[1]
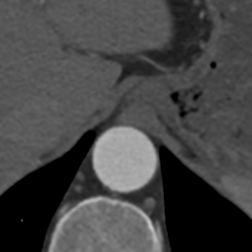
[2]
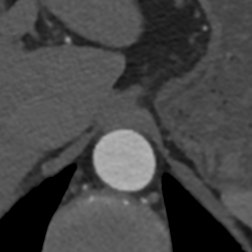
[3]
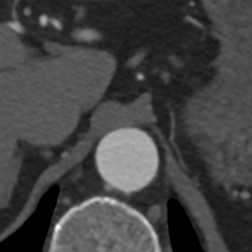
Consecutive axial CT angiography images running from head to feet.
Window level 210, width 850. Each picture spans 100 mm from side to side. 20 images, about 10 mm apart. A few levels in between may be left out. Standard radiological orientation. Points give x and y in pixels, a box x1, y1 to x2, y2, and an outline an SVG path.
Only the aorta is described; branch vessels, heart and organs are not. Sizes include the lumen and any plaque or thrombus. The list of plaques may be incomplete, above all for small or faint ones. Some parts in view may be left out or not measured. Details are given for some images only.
Image 3. Aorta x1=97 y1=129 x2=155 y2=189: no aneurysm, dissection or stenosis, about 24 mm across.
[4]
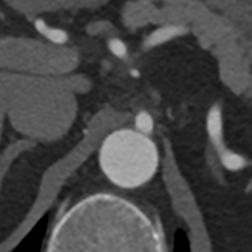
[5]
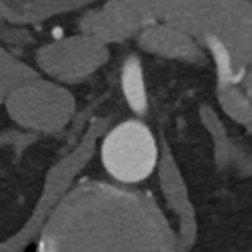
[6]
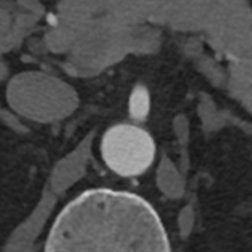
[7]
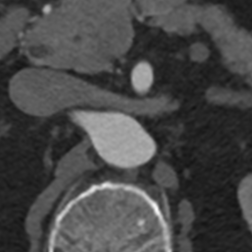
Image 7. Aorta x1=87 y1=114 x2=152 y2=166: no aneurysm, dissection or stenosis, short axis about 19 mm (oblique cut).
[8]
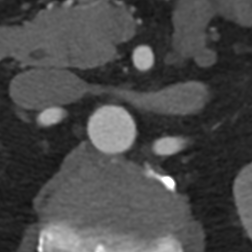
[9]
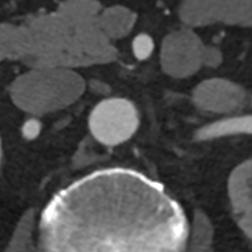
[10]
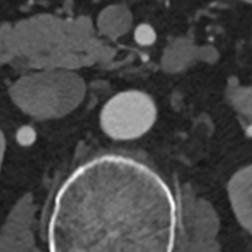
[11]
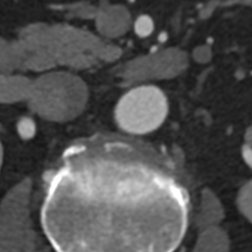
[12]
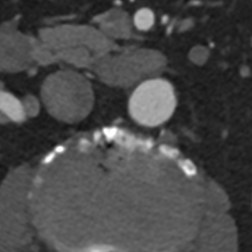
Image 9. Abdominal aorta x1=91 y1=99 x2=135 y2=144: no aneurysm, dissection or stenosis, about 18 mm across.
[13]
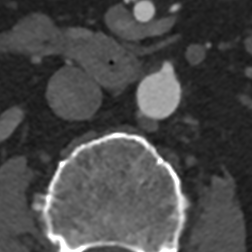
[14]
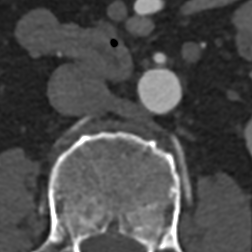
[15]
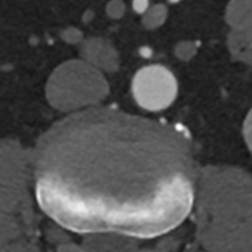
Image 13. Abdominal aorta x1=138 y1=70 x2=179 y2=117: single lumen, without aneurysm or stenosis, 19 x 16 mm.
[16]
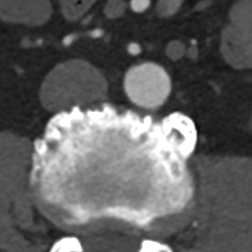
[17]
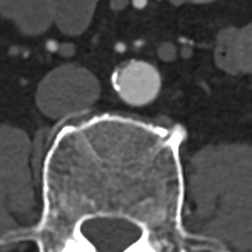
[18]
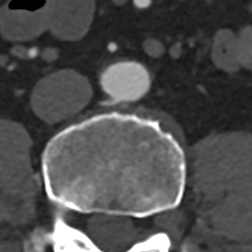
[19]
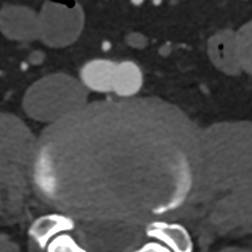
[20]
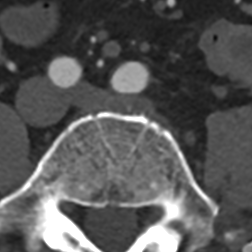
Image 19. Abdominal aorta x1=82 y1=60 x2=140 y2=95: no aneurysm, dissection or stenosis, at or near the bifurcation, short axis about 12 mm.
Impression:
No aneurysm, dissection or stenosis on these images. Atherosclerosis, with aortic wall calcification.